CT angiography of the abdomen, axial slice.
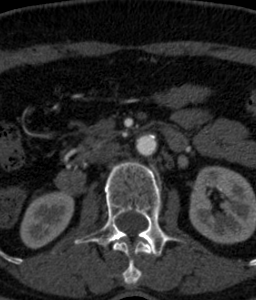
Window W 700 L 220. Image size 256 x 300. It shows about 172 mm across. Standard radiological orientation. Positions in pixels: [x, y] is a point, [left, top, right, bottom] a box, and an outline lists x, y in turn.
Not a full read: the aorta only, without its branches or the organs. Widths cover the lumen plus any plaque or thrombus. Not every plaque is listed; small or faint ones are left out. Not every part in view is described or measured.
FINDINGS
Abdominal aorta outline [144, 136, 152, 136, 154, 138, 155, 146, 150, 153, 142, 153, 138, 149, 138, 140]: not aneurysmal, dissected or narrowed, diameter about 13 mm. Lumen: about 320 HU. Wall calcification: [152, 137], on the left anterior side.
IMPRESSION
No aneurysm, dissection or stenosis here. Atherosclerosis, with aortic wall calcification.